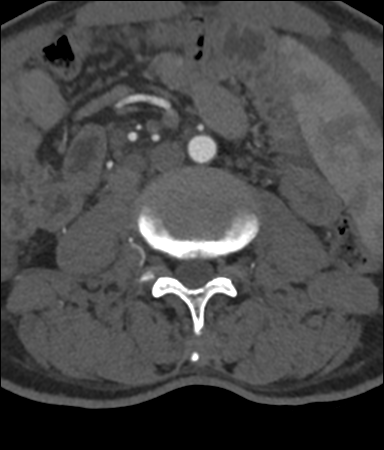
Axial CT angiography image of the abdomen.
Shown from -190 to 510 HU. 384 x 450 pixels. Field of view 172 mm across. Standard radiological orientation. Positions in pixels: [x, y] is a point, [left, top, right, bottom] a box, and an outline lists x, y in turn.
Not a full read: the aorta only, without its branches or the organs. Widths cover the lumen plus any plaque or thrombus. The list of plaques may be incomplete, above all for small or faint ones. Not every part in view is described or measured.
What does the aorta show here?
[{"segment": "abdominal aorta", "location": "[188, 135, 215, 162]", "finding": "no aneurysm, dissection or stenosis", "size": "measuring 13 by 12 mm", "lumen": "about 320 HU"}]